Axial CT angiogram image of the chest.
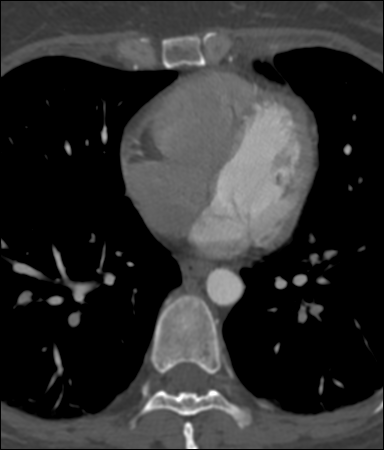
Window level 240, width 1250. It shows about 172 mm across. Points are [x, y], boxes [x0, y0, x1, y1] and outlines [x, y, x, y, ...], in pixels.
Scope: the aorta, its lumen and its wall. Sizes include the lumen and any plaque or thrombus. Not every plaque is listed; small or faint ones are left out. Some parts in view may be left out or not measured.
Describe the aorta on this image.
Descending aorta: [209, 272, 239, 302]
- finding: unremarkable
- size: measuring 14 by 13 mm
- lumen: about 440 HU